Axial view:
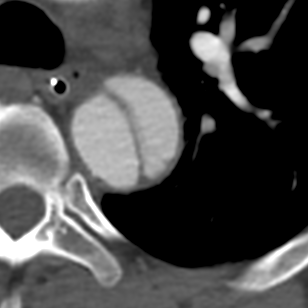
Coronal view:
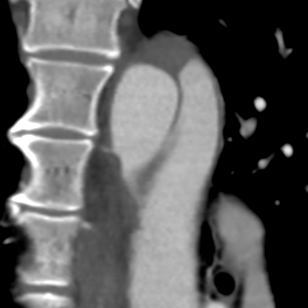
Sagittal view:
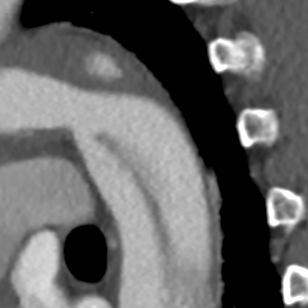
Enlarged CT angiography views of one spot on the aorta in three planes.
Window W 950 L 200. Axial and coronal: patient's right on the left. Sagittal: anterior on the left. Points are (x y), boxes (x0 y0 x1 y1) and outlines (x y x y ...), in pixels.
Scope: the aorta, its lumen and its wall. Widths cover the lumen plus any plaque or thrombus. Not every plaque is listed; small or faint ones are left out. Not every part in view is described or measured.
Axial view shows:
Descending aorta: (72 76 177 187)
- finding: dissection, with two lumens
- true lumen: outline (96 96 123 114 134 134 134 145 140 149 137 180 130 187 111 187 93 175 72 140 75 111), along the right posterior wall, about 410 HU
- false lumen: outline (116 76 150 81 166 94 174 108 177 146 156 175 144 174 144 154 126 119 127 103 106 88 105 81), on the left anterior side, near 390 HU
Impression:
Dissection of the descending aorta.